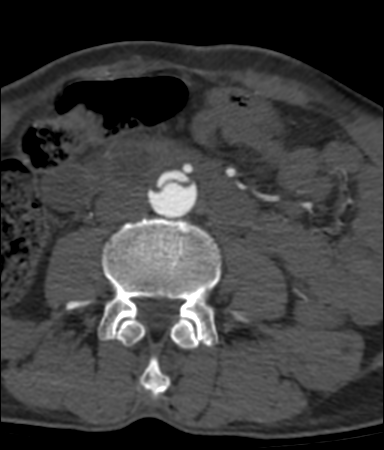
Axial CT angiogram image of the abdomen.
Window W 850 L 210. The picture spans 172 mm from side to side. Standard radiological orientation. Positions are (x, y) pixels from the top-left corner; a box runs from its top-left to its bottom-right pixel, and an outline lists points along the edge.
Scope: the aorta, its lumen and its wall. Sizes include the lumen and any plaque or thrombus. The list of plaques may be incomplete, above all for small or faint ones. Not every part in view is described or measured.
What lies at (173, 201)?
False lumen of the abdominal aorta.
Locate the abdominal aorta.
(149, 171)-(195, 216).
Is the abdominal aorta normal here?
Dissection.
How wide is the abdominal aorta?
Diameter about 21 mm.
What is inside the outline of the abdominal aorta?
True lumen: (172, 175), along the anterior wall. False lumen: outline (174, 183) (184, 188) (194, 185) (194, 203) (179, 216) (157, 213) (150, 203) (149, 192) (159, 192) (162, 186), about 510 HU.